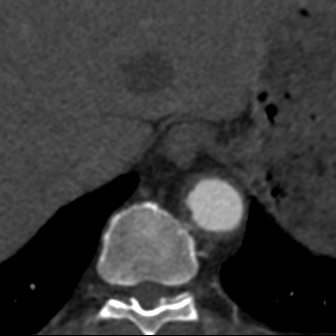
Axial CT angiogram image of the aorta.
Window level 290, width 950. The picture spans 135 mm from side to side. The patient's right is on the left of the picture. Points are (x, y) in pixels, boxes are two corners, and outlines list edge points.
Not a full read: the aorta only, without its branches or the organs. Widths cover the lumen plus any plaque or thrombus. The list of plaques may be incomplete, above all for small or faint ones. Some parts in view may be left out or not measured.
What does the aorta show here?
Aorta: (179, 172)-(245, 240)
- finding: not aneurysmal, dissected or narrowed
- size: measuring 28 by 27 mm
- patent lumen: outline (203, 179) (225, 181) (240, 196) (241, 216) (233, 228) (206, 230) (192, 218) (192, 211) (186, 201) (189, 193), about 450 HU
- non-calcified wall material: (186, 217), on the right side, about 60 HU